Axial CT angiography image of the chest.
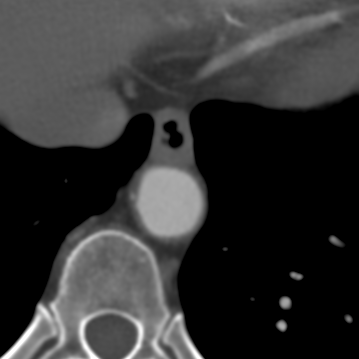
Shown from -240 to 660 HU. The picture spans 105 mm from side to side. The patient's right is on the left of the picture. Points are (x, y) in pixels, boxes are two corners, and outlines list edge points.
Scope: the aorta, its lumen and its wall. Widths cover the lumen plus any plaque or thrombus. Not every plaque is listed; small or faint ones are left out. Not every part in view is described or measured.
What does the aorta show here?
[{"segment": "descending aorta", "location": "outline (153, 163) (185, 170) (199, 186) (202, 212) (185, 234) (155, 236) (129, 208) (127, 189) (131, 180)", "finding": "no aneurysm, dissection or stenosis", "size": "23 x 20 mm", "non-calcified plaque or thrombus": "outline (136, 173) (141, 176) (140, 184) (135, 208) (131, 209) (127, 189), on the right side, near 50 HU"}]